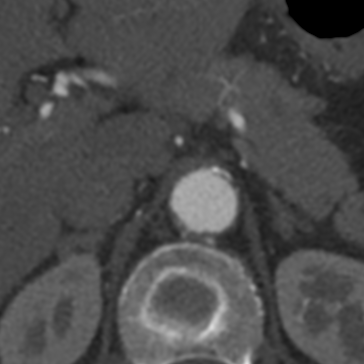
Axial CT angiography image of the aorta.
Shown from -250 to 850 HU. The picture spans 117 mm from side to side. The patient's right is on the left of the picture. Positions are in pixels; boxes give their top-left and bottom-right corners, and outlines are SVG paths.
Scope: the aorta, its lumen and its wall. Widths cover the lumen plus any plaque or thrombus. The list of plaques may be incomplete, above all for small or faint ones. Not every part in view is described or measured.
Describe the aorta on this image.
[{"segment": "aorta", "location": "outline M200 168L226 172L237 195L235 216L219 232H191L171 208L175 183Z", "finding": "not aneurysmal, dissected or narrowed", "size": "measuring 22 by 21 mm", "lumen": "about 450 HU"}]